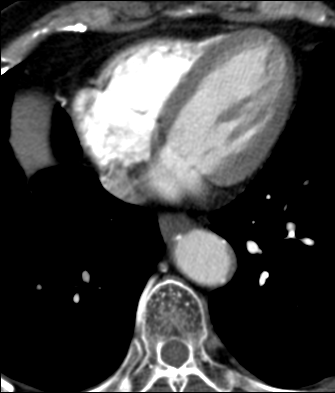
CT angiogram of the chest, axial slice.
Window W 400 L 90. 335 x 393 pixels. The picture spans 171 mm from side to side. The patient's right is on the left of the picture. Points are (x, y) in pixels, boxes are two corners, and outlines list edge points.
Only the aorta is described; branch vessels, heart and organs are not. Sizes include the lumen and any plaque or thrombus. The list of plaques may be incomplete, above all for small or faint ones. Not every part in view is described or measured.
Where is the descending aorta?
(176, 231)-(237, 289).
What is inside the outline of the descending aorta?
Lumen: outline (192, 231) (213, 234) (226, 246) (230, 262) (224, 278) (220, 281) (215, 283) (199, 282) (190, 277) (178, 265) (177, 245) (183, 236), near 190 HU. Non-calcified plaque or thrombus: outline (191, 278) (199, 283) (219, 283) (221, 286) (215, 289) (205, 289) (191, 282), on the posterior side; outline (228, 241) (236, 250) (237, 266) (235, 274) (227, 282) (225, 275) (231, 262) (227, 253), along the left wall.
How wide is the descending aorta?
Short axis about 28 mm (oblique cut).
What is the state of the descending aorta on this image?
No aneurysm, dissection or stenosis.